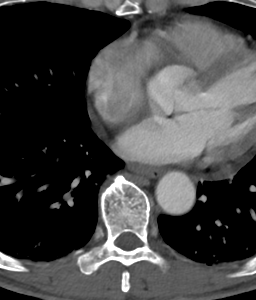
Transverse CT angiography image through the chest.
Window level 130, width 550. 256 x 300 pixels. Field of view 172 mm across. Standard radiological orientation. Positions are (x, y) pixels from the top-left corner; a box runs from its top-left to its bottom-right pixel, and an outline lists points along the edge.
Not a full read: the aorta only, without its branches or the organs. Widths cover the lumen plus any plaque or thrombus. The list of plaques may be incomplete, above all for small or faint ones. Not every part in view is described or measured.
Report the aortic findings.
Descending thoracic aorta (156, 172)-(194, 213): not aneurysmal, dissected or narrowed, about 27 mm across. Patent lumen: about 220 HU.